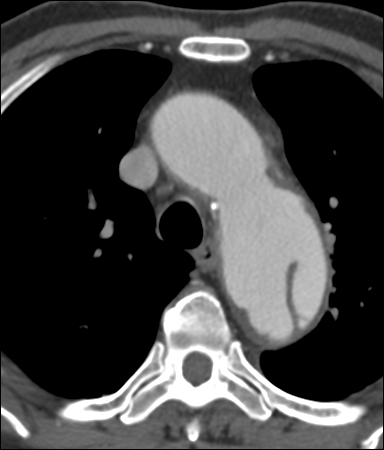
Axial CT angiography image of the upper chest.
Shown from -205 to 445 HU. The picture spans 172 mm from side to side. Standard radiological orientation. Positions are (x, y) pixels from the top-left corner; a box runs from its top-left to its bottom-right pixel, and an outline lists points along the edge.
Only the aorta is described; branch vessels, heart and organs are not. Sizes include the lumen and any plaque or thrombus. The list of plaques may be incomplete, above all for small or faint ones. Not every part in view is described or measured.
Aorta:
Aortic arch outline (178, 95) (210, 96) (232, 107) (260, 140) (266, 177) (277, 188) (295, 194) (302, 201) (318, 232) (326, 263) (320, 303) (311, 320) (284, 339) (261, 333) (251, 323) (248, 311) (234, 302) (225, 282) (221, 220) (213, 198) (175, 174) (156, 149) (153, 119): partly dissected, seen along its length, about 45 mm in width. True lumen: near 240 HU. False lumen: outline (315, 243) (321, 243) (323, 249) (326, 281) (314, 281) (315, 285) (323, 286) (323, 293) (315, 295) (320, 297) (317, 311) (306, 309) (305, 305) (300, 307) (305, 315) (311, 315) (311, 320) (303, 325) (293, 301) (296, 289) (293, 282) (298, 280) (294, 273) (297, 258), about 270 HU.
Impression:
Dissection in part of the aortic arch.